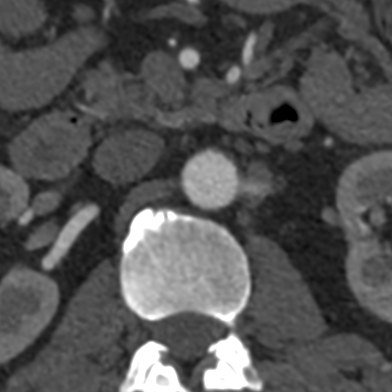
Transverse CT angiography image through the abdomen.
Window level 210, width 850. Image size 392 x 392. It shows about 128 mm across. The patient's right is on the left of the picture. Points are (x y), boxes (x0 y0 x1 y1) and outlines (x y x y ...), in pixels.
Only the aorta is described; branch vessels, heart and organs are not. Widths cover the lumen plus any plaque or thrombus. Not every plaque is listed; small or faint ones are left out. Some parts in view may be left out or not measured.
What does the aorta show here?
Abdominal aorta (184 152 236 207): single lumen, without aneurysm or stenosis, 19 x 17 mm.